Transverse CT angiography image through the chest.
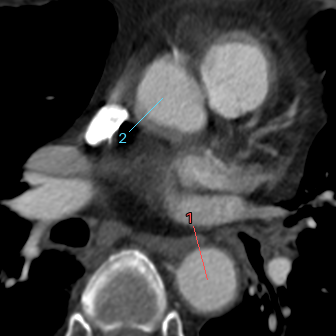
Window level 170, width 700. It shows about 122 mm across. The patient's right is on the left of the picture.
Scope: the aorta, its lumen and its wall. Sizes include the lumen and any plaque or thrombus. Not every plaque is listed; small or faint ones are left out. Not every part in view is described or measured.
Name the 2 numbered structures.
1. Lumen of the descending aorta.
2. Lumen of the ascending aorta.
No aneurysm, dissection or stenosis here.